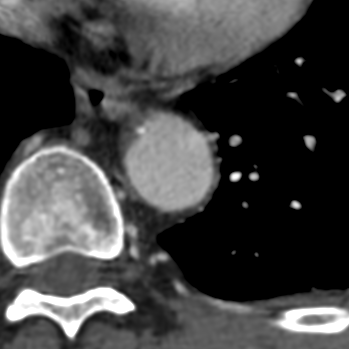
Transverse CT angiography image through the chest.
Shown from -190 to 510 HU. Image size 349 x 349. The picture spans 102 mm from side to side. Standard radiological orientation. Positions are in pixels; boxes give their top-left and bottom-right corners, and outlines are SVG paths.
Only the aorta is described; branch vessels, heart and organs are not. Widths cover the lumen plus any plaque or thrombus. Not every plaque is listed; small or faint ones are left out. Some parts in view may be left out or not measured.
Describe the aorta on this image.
Descending aorta outline M156 108H170L191 117L208 146L210 182L191 204L175 208L154 204L128 180L121 166L119 145L128 125Z: not aneurysmal, dissected or narrowed, 30 x 26 mm. Patent lumen: outline M162 119L171 122L172 129L180 123L183 133H200L208 151V187L196 201L175 208L147 199L128 173V152L143 133H150Z. Non-calcified wall material: outline M128 128L136 143L127 152V167L123 168L119 145Z, on the right side; outline M156 108L177 110L191 117L199 128L187 129L180 121L158 118L154 114Z, on the anterior side.